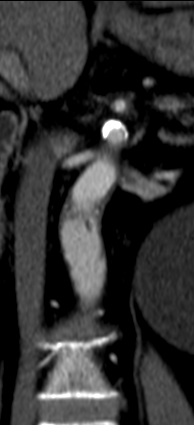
Coronal CT angiogram reformat of the abdominal aorta.
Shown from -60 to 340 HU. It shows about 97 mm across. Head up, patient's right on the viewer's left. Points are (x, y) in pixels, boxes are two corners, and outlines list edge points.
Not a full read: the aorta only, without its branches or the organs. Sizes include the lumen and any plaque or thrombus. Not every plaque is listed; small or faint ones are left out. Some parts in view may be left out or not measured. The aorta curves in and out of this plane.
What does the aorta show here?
[{"segment": "abdominal aorta", "location": "(61, 159)-(114, 295)", "finding": "dissected, though this cut is not the best view of it", "size": "cut off-center by this plane", "true lumen": "outline (98, 159) (109, 161) (114, 170) (114, 181) (99, 200) (94, 200) (88, 208) (79, 208) (73, 199) (73, 188) (80, 177)", "false lumen": "outline (78, 219) (83, 222) (87, 231) (91, 230) (93, 221) (96, 223) (99, 242) (98, 259) (103, 261) (103, 270) (101, 283) (95, 295) (81, 295) (77, 289) (77, 281) (72, 274) (73, 266) (66, 256) (62, 241) (64, 223), near 170 HU", "non-calcified plaque or thrombus": "(72, 208); (102, 253)"}]